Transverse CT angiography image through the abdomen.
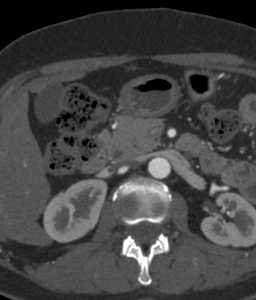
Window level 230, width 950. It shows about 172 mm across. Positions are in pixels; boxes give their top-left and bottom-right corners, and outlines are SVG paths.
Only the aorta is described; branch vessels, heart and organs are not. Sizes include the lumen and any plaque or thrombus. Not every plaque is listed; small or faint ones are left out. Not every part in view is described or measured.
FINDINGS
Abdominal aorta x1=148 y1=158 x2=169 y2=177: no aneurysm, dissection or stenosis, 15 x 13 mm. Patent lumen: near 460 HU.
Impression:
No aneurysm, dissection or stenosis here.